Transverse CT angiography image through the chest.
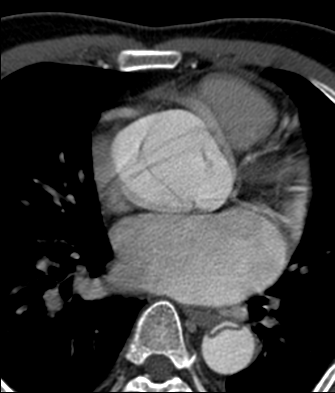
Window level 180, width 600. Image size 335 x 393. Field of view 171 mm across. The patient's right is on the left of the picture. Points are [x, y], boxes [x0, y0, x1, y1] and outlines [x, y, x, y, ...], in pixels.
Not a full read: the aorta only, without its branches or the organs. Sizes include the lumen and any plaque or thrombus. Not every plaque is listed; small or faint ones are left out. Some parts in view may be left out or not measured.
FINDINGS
Ascending aorta outline [169, 110, 182, 110, 201, 118, 207, 131, 216, 137, 218, 150, 233, 174, 227, 197, 214, 210, 142, 206, 135, 197, 122, 190, 111, 161, 114, 139, 140, 118]: aneurysmal, short axis about 50 mm (oblique cut). Patent lumen: about 280 HU.
Descending thoracic aorta outline [224, 321, 245, 326, 253, 338, 251, 359, 245, 366, 234, 372, 215, 371, 208, 365, 202, 353, 203, 338, 216, 325]: dissected, with a true and a false lumen, 28 x 26 mm. True lumen: [225, 323], on the anterior side, near 280 HU. False lumen: [229, 351], near 300 HU.
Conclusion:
Aneurysm of the ascending aorta. Dissection of the descending thoracic aorta.